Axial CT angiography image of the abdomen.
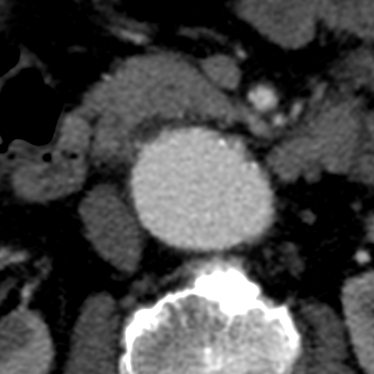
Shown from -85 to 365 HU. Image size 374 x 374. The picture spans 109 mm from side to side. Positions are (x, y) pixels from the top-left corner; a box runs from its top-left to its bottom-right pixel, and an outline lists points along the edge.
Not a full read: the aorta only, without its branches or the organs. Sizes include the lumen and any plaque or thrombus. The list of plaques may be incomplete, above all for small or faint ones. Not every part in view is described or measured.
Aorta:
Abdominal aorta outline (164, 129) (212, 131) (219, 138) (238, 143) (257, 164) (270, 191) (270, 213) (268, 222) (254, 236) (228, 248) (185, 248) (157, 236) (140, 219) (133, 196) (133, 169) (138, 155): aneurysmal, about 34 mm wide, cut at a slant.
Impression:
Aneurysm of the abdominal aorta.